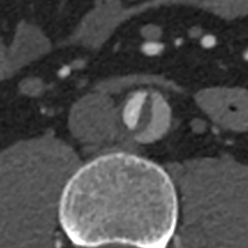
Axial CT angiogram image of the abdomen.
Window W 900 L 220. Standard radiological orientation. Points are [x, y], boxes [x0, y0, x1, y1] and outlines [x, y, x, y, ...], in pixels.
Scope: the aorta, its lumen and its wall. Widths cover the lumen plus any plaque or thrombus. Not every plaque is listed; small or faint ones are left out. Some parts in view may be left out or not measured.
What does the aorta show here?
Abdominal aorta [123, 91, 168, 140]: dissection, with two lumens. True lumen: [132, 111], on the right anterior side, about 390 HU. False lumen: [159, 120], on the left side, near 220 HU.